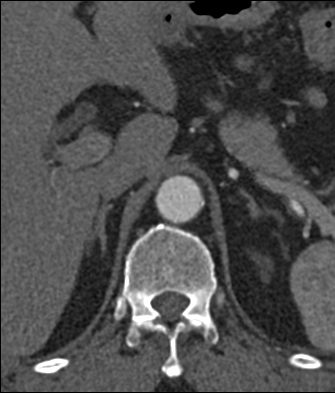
Axial CT angiogram image of the aorta.
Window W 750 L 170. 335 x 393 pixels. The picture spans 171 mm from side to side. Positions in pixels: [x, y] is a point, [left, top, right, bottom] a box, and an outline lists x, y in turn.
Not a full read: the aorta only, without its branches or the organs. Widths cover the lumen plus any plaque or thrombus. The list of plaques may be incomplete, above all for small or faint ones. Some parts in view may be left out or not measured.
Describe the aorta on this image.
Aorta [157, 177, 201, 220]: not aneurysmal, dissected or narrowed, diameter about 23 mm.